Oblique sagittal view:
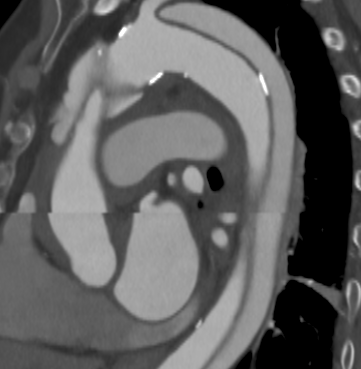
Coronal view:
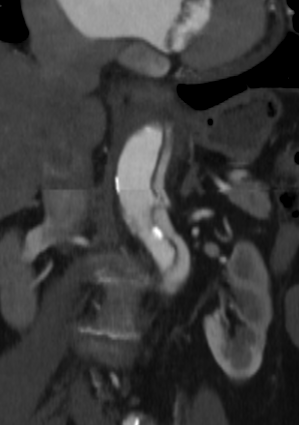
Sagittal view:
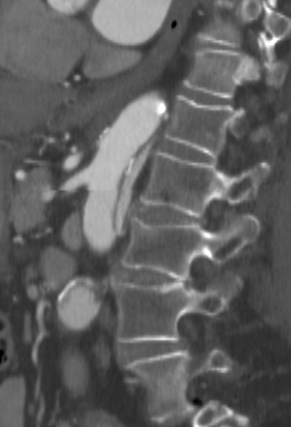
Oblique sagittal, coronal and sagittal CT reformats along the aorta.
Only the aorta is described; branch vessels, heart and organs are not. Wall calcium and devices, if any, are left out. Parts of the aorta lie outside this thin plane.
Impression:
Contrast-enhanced, arterial phase. Diagnosis for the scan as a whole: untreated aortic dissection.